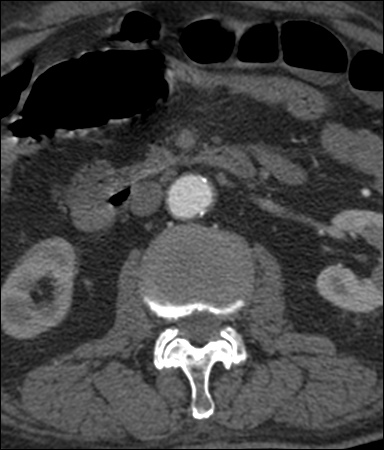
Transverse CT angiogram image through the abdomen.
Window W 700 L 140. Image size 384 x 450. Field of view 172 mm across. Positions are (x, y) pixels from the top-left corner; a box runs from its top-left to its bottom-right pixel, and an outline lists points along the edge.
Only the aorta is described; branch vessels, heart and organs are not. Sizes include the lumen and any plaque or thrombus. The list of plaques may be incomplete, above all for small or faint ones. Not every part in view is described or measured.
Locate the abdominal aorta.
(165, 173)-(216, 222).
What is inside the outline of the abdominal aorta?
Patent lumen: outline (190, 175) (198, 176) (210, 187) (211, 201) (193, 216) (177, 216) (168, 203) (169, 191) (177, 180). Non-calcified wall material: outline (212, 189) (216, 190) (216, 203) (212, 212) (207, 214) (206, 207) (213, 200), on the left side. Calcified plaque: (202, 212), along the left posterior wall; (204, 180), on the left anterior side.
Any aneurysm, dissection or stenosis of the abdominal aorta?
Single lumen, without aneurysm or stenosis.
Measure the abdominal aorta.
About 23 mm across.